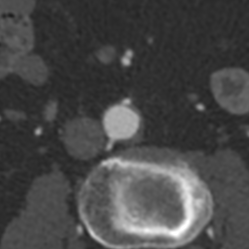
CT angiography of the abdomen, axial slice.
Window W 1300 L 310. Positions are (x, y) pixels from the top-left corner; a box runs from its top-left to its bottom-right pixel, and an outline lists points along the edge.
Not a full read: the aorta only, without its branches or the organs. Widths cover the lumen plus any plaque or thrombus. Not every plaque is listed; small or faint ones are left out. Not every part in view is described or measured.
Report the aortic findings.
Abdominal aorta (104, 107)-(136, 136): no aneurysm, dissection or stenosis.